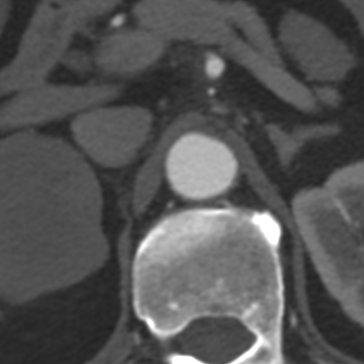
Transverse CT angiogram image through the aorta.
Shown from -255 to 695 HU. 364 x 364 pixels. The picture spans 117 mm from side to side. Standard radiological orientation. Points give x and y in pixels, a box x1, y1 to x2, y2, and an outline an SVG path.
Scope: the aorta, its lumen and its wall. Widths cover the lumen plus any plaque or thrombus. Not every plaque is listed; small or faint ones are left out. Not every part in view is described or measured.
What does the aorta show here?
Aorta outline M183 134H204L223 142L232 151L236 174L221 193L208 198H186L172 186L166 174V158L170 147Z: not aneurysmal, dissected or narrowed, diameter about 22 mm.